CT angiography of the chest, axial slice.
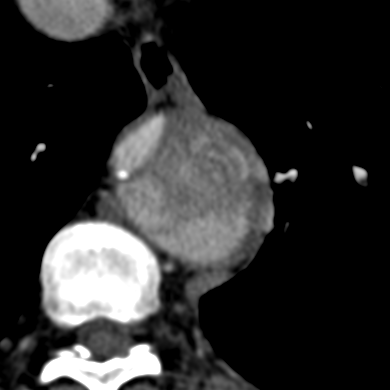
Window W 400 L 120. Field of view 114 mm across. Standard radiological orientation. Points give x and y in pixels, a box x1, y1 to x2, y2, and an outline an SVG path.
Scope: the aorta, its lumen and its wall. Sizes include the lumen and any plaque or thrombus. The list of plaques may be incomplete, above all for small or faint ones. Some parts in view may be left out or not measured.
Aorta:
Descending thoracic aorta outline M161 107L201 109L221 118L259 156L270 176L272 209L268 223L249 248L228 260L193 262L170 253L147 237L117 195L115 148L141 116Z: dissected, with a true and a false lumen, about 40 mm wide, cut at a slant. True lumen: outline M159 114L164 116V129L153 159L130 174L115 168L119 142Z, on the right anterior side; outline M183 158L192 160L194 172L174 183L167 171L172 162Z, on the right anterior side. False lumen: outline M195 172L206 178L217 193L202 206L197 199L204 194L183 182Z; outline M134 180L149 187H164L168 208L172 202L180 208L192 204L199 208L200 217L204 210H235L236 203L249 201L245 211L247 232L226 258L214 262H193L170 253L147 237L117 195L120 183Z, along the posterior wall. Calcified plaque: (x=122, y=174), along the right wall.
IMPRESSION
Dissection of the descending thoracic aorta. Aortic wall calcification.